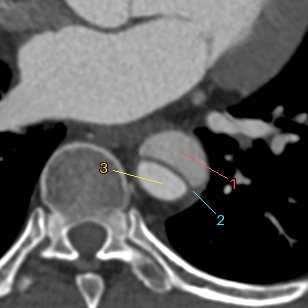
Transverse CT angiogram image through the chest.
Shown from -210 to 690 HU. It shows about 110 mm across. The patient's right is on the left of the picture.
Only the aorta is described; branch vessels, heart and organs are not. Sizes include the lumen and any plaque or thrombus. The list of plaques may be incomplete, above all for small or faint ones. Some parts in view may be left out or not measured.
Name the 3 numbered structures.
1. False lumen of the descending thoracic aorta.
2. Non-calcified wall material in the descending thoracic aorta.
3. True lumen of the descending thoracic aorta.
Dissection of the descending thoracic aorta.